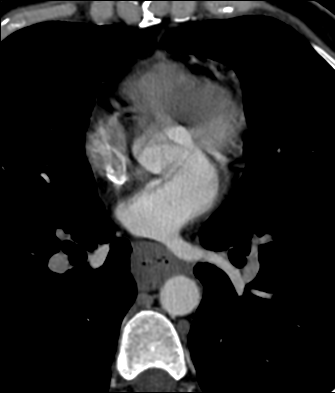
CT angiography of the chest, axial slice.
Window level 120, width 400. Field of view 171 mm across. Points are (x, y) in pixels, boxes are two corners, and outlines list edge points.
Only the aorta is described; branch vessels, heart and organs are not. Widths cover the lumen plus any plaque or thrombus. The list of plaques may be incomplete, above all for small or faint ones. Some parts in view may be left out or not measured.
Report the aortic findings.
[{"segment": "descending aorta", "location": "(161, 276)-(197, 313)", "finding": "single lumen, without aneurysm or stenosis", "size": "diameter about 19 mm"}]